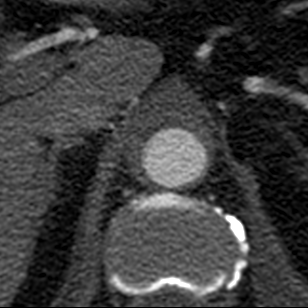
Axial CT angiography image of the aorta.
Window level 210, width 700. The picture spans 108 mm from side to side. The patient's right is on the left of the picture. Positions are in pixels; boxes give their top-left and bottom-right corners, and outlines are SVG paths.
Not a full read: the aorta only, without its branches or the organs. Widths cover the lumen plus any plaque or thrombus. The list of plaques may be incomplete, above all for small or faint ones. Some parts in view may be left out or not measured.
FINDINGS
Aorta outline M162 114H184L199 121L213 145L209 167L197 181L186 187L155 189L134 174L128 158V146L135 130L144 121Z: dissection, with two lumens, diameter about 28 mm. True lumen: outline M168 129L192 133L205 148V162L199 175L192 181L172 187L151 179L143 162L147 156L144 151L147 143L160 131Z, about 300 HU. False lumen: (x=149, y=129), along the right anterior wall, near 60 HU.
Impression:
Dissection of the aorta.